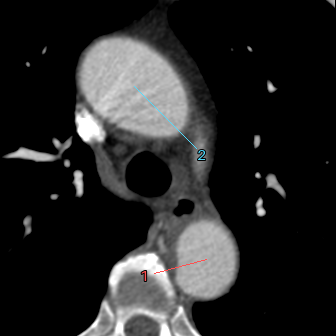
CT angiography of the chest, axial slice.
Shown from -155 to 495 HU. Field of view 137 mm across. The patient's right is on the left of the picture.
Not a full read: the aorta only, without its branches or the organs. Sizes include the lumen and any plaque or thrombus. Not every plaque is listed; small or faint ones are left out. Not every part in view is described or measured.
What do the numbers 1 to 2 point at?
1. Patent lumen of the descending thoracic aorta.
2. Patent lumen of the ascending aorta.
No aneurysm, dissection or stenosis here.